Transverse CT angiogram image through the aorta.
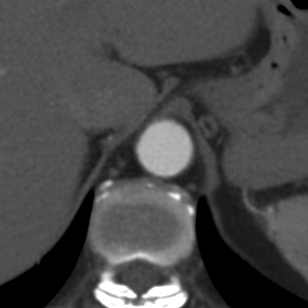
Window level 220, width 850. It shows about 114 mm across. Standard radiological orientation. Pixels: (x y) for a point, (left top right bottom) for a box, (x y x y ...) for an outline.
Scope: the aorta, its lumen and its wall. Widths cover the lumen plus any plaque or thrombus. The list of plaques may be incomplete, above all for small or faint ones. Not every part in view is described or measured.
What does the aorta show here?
Aorta outline (157 120 171 120 179 124 192 142 190 159 174 175 155 175 141 163 137 153 141 135): no aneurysm, dissection or stenosis, 21 x 20 mm.